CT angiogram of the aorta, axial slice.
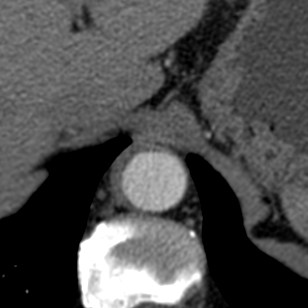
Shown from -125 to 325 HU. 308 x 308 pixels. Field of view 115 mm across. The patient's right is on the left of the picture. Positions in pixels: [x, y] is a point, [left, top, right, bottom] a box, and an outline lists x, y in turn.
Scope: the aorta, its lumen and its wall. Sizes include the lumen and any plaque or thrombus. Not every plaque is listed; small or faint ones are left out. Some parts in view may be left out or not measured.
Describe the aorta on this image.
Aorta: outline [133, 147, 163, 150, 181, 165, 184, 189, 175, 203, 161, 210, 130, 208, 114, 196, 110, 188, 110, 170]
- finding: no aneurysm, dissection or stenosis
- size: measuring 29 by 24 mm
- lumen: outline [149, 151, 168, 152, 181, 165, 184, 173, 181, 197, 161, 210, 138, 207, 123, 189, 126, 167, 135, 156], about 170 HU
- non-calcified wall material: outline [133, 147, 148, 147, 149, 150, 135, 155, 122, 172, 122, 189, 135, 205, 130, 208, 114, 196, 110, 188, 110, 170], along the right wall, about 30 HU